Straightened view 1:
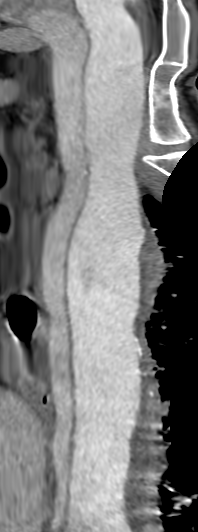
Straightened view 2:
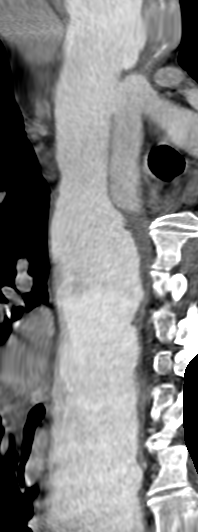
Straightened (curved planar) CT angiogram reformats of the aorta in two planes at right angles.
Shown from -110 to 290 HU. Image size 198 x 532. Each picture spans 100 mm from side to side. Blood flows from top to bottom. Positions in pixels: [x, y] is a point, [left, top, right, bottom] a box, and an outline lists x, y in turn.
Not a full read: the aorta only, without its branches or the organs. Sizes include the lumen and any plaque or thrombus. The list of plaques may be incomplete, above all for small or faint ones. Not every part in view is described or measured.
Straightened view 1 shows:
Aorta from the ascending part to the arch [27, 0, 148, 177]: dissected, with a true and a false lumen, greatest width here about 46 mm. True lumen: [62, 33], about 140 HU. False lumen: outline [75, 0, 124, 0, 123, 8, 141, 36, 147, 82, 138, 142, 141, 150, 136, 152, 132, 177, 91, 170, 92, 152, 78, 116, 84, 94, 80, 87, 83, 60, 90, 38, 79, 20, 82, 16], about 190 HU.
Aorta from the arch to the descending thoracic part [42, 159, 156, 531]: aneurysm with dissection, greatest width here about 55 mm. True lumen: outline [64, 160, 89, 175, 67, 240, 69, 256, 62, 267, 73, 402, 70, 436, 74, 439, 68, 444, 64, 517, 55, 530, 51, 525, 58, 482, 51, 447, 57, 412, 46, 337, 52, 317, 43, 297, 42, 266, 46, 230, 64, 194], near 140 HU. False lumen: [104, 288], about 200 HU. Non-calcified plaque or thrombus: outline [142, 392, 148, 394, 145, 413, 151, 419, 144, 425, 149, 435, 140, 437, 144, 441, 142, 449, 146, 457, 140, 464, 145, 483, 138, 494, 145, 500, 140, 519, 145, 527, 143, 531, 132, 531, 127, 522, 123, 489, 130, 460, 128, 440, 136, 425]; outline [143, 219, 152, 237, 149, 240, 154, 246, 155, 253, 151, 258, 156, 266, 151, 269, 153, 272, 143, 286, 149, 296, 147, 302, 140, 305, 139, 264, 141, 261, 139, 255, 146, 233, 141, 223].
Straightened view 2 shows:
Aorta from the ascending part to the arch [49, 0, 163, 184]: dissection, with two lumens, greatest width here about 46 mm. True lumen: [135, 97]. False lumen: [103, 39], about 190 HU.
Aorta from the arch to the descending thoracic part [41, 162, 149, 531]: aneurysm with dissection, up to about 48 mm wide on this picture. True lumen: [124, 194]. False lumen: [95, 364], near 200 HU. Non-calcified plaque or thrombus: [135, 223].
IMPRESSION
Dissection of the ascending aorta and aortic arch. Aneurysm with dissection of the aortic arch and descending aorta. Stanford type A dissection, since it involves the ascending aorta.